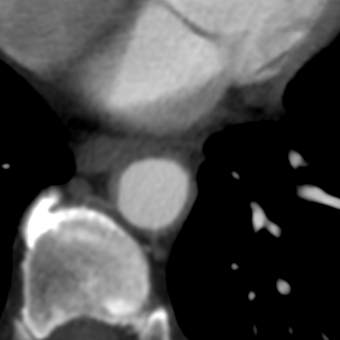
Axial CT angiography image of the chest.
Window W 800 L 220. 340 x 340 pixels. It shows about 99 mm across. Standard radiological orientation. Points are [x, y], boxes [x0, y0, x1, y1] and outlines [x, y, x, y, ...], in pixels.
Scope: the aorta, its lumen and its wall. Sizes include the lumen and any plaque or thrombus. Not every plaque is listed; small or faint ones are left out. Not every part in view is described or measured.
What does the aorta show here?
Descending aorta: [111, 154, 193, 231]
- finding: no aneurysm, dissection or stenosis
- size: measuring 25 by 23 mm
- lumen: outline [146, 158, 174, 161, 188, 177, 181, 210, 169, 224, 157, 229, 130, 222, 118, 208, 122, 173, 132, 163]